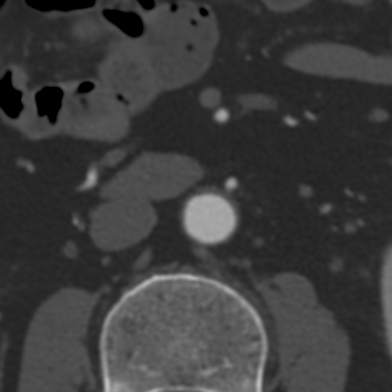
Axial CT angiogram image of the abdomen.
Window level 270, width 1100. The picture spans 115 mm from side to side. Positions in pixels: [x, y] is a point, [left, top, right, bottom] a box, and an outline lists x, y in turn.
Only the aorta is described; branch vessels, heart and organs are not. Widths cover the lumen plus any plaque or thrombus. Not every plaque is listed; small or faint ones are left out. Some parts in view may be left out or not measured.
Aorta:
Abdominal aorta [185, 188, 239, 242]: single lumen, without aneurysm or stenosis, measuring 16 by 15 mm. Patent lumen: about 430 HU.
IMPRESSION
No aneurysm, dissection or stenosis here.